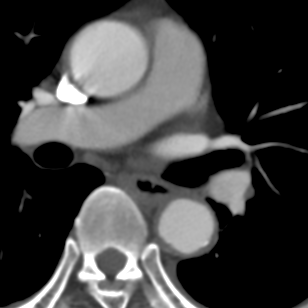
Axial CT angiography image of the chest.
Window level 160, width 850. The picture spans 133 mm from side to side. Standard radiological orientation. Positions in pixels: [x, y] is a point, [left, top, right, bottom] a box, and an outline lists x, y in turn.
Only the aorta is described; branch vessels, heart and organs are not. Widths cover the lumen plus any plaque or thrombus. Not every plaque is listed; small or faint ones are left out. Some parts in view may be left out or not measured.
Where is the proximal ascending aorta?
Outline [102, 22, 120, 23, 139, 36, 145, 50, 145, 67, 139, 78, 121, 91, 108, 95, 87, 94, 71, 70, 71, 50, 74, 42, 87, 28].
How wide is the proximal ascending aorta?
Diameter about 32 mm.
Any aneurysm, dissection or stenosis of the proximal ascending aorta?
Single lumen, without aneurysm or stenosis.
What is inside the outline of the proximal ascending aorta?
Contrast-filled lumen: about 360 HU.
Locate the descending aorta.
Outline [176, 201, 190, 201, 202, 205, 214, 217, 217, 233, 214, 241, 204, 251, 196, 254, 182, 253, 160, 234, 163, 215].
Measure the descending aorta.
Diameter about 24 mm.
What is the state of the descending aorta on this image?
Not aneurysmal, dissected or narrowed.
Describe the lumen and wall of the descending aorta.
Contrast-filled lumen: about 340 HU.